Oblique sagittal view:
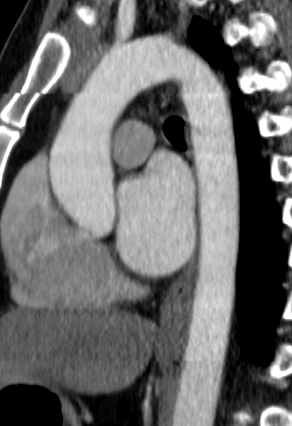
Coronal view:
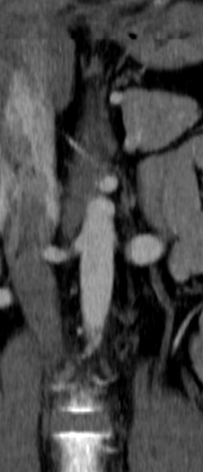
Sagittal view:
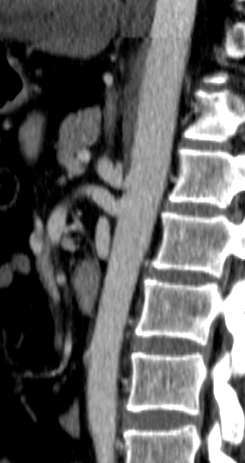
CT of the aorta, lengthwise reformats of the chest and abdomen.
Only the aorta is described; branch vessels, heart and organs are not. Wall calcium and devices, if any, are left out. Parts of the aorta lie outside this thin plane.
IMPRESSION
This is an arterial-phase CT angiogram. The aortic blood measures about 220 HU. Normal aorta; the patient is younger than 30.